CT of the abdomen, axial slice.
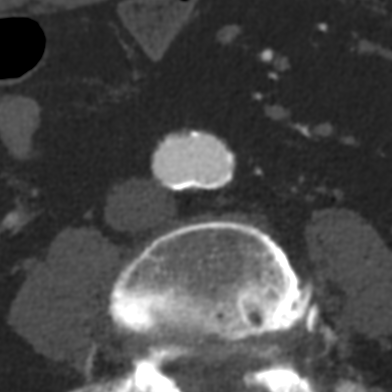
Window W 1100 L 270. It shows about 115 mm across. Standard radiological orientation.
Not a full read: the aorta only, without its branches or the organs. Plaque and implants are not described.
The image passes through the abdominal aorta near its bifurcation.
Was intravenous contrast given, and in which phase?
This is an arterial-phase CT angiogram.
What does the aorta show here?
No aneurysm or dissection.